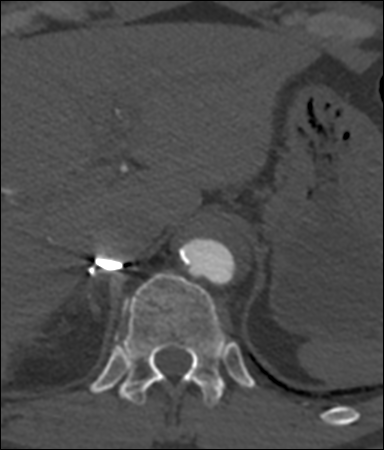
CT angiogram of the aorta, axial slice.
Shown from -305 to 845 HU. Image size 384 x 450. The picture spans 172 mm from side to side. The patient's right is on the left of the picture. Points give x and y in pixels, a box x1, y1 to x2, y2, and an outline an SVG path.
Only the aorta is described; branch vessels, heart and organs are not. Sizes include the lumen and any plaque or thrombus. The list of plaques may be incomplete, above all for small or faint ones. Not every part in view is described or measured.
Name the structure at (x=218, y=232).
Wall thickening in the aorta.
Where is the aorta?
x1=180 y1=219 x2=252 y2=282.
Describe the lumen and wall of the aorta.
Contrast-filled lumen: (x=212, y=260), on the posterior side, 45% of the cross-section. Wall thickening: outline M197 219H212L234 228L248 245L252 265L239 266L231 249L218 239L207 236L182 239L180 228Z, on the left anterior side. Wall calcification: (x=182, y=253), along the right wall.
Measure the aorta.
34 x 27 mm.
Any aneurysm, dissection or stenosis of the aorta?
Non-enhancing wall thickening beside the lumen.